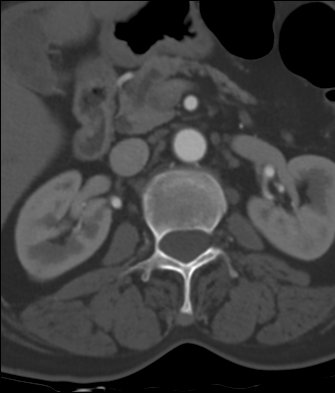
Transverse CT angiography image through the abdomen.
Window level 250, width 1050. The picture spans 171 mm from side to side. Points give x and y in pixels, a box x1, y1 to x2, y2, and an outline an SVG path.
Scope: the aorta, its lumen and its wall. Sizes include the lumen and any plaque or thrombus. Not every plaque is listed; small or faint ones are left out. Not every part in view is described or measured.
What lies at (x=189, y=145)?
Patent lumen of the abdominal aorta.
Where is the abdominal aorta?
Outline M185 128L198 131L205 139V152L196 161L182 160L174 151V138Z.
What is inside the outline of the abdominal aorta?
Patent lumen: about 400 HU.
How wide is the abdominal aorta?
18 x 16 mm.
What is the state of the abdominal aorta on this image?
Single lumen, without aneurysm or stenosis.